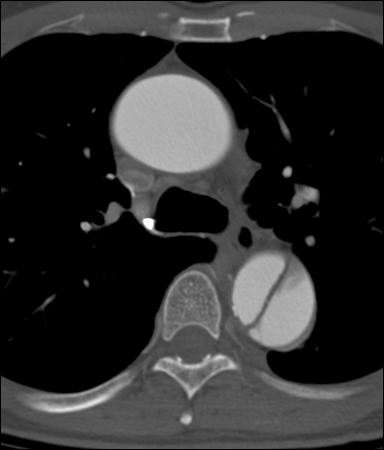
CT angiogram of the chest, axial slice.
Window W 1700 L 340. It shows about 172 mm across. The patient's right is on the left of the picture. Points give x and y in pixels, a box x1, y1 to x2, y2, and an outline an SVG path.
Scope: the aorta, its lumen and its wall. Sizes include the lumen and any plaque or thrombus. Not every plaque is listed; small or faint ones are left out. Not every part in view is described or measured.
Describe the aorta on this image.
Ascending aorta outline M163 74H181L201 81L219 97L227 110L231 126L230 146L214 165L199 171L171 173L138 161L117 143L113 133V118L123 93L143 78Z: mildly dilated, short axis about 44 mm (oblique cut). Contrast-filled lumen: near 640 HU.
Descending thoracic aorta outline M263 252L280 254L288 261H297L311 282L314 293L311 329L290 348L261 344L245 329L235 327L225 320L227 307L222 300L224 285L247 260Z: dissected, with a true and a false lumen, about 42 mm across. True lumen: (x=259, y=273), along the right anterior wall, about 640 HU. False lumen: outline M291 261L303 267L311 282L314 293V299L309 301L314 303L311 329H306L294 346L270 347L253 339L248 330L266 309L267 300L285 278Z, along the left posterior wall, near 630 HU. Non-calcified plaque or thrombus: outline M228 281L231 282V292L230 302L226 304L222 300V291Z, on the right side; outline M227 309H230L233 317L240 322V327H235L225 320Z, on the right posterior side.
The ascending aorta is spared here and on the rest of the scan: Stanford type B.